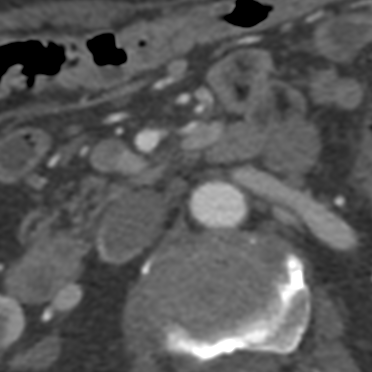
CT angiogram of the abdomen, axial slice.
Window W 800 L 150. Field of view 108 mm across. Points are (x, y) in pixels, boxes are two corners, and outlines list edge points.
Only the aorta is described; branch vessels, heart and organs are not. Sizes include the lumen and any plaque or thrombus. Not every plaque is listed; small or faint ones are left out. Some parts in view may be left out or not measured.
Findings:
Abdominal aorta (191, 182)-(243, 227): no aneurysm, dissection or stenosis, measuring 16 by 13 mm.
Summary:
No aneurysm, dissection or stenosis here.